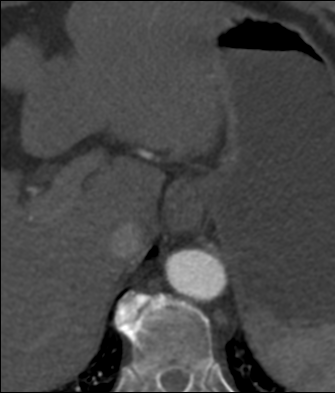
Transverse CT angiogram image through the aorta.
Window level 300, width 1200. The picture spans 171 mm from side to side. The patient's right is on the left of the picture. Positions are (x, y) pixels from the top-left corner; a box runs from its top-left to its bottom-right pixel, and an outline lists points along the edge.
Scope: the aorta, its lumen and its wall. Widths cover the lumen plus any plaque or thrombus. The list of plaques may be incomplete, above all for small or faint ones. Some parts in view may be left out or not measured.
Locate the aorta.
(166, 250)-(224, 299).
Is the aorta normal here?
Single lumen, without aneurysm or stenosis.
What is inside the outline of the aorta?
Contrast-filled lumen: near 500 HU.
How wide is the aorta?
Short axis about 24 mm (oblique cut).